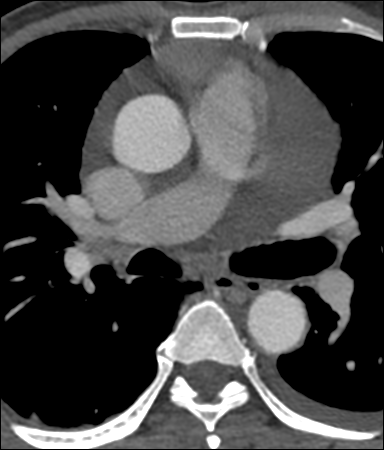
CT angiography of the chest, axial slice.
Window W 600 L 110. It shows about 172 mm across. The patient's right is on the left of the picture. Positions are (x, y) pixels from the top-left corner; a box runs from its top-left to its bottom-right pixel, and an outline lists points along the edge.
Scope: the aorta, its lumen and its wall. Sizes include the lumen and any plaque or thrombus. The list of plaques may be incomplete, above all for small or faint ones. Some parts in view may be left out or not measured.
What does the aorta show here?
Ascending aorta outline (143, 96) (167, 98) (176, 107) (189, 136) (188, 147) (182, 156) (170, 167) (158, 171) (129, 167) (114, 153) (114, 128) (117, 117) (129, 102): not aneurysmal, dissected or narrowed, about 34 mm across.
Descending thoracic aorta outline (267, 291) (281, 291) (294, 297) (305, 312) (305, 333) (293, 347) (281, 351) (267, 351) (249, 330) (251, 307) (257, 298): single lumen, without aneurysm or stenosis, about 27 mm across. Patent lumen: about 240 HU.